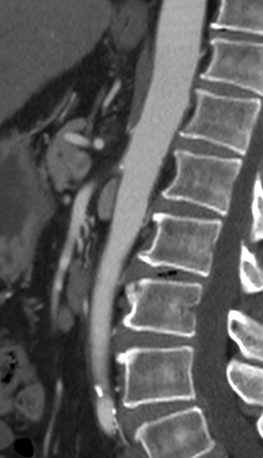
Sagittal CT angiography reformat of the abdominal aorta.
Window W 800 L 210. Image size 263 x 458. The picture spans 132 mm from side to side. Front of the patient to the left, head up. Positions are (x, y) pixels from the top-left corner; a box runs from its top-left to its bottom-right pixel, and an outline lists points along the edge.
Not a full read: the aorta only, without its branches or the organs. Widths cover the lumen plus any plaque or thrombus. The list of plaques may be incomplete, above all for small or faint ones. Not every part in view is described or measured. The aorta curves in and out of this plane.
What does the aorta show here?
Aorta from the descending thoracic part to the abdominal part outline (165, 0) (204, 0) (198, 54) (187, 102) (157, 166) (141, 223) (120, 259) (108, 297) (106, 344) (103, 355) (95, 356) (92, 317) (100, 280) (98, 274) (113, 230) (115, 207) (124, 179) (122, 164) (134, 135) (131, 128) (141, 120) (152, 87) (158, 29): single lumen, without aneurysm or stenosis, up to about 20 mm wide on this picture.